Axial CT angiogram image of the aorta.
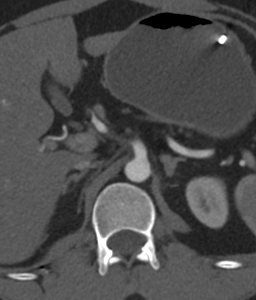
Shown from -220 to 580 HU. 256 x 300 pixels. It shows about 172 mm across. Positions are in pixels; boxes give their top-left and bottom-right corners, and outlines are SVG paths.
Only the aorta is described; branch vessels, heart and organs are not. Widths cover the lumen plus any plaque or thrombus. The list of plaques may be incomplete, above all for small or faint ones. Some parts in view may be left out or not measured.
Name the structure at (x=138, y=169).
Patent lumen of the aorta.
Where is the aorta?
x1=126 y1=155 x2=149 y2=180.
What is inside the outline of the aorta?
Patent lumen: about 320 HU.
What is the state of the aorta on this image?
Normal.
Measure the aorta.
18 x 16 mm.